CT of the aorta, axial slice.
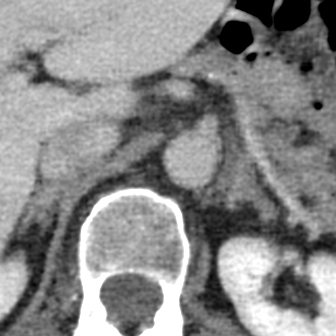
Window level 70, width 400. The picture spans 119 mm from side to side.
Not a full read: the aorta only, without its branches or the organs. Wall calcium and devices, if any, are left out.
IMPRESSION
This is a venous-phase CT. Attenuation in the aorta is near 150 HU. No significant aortic disease.